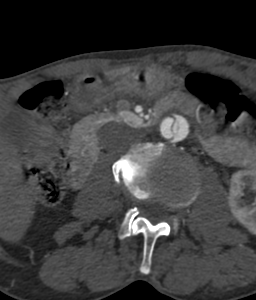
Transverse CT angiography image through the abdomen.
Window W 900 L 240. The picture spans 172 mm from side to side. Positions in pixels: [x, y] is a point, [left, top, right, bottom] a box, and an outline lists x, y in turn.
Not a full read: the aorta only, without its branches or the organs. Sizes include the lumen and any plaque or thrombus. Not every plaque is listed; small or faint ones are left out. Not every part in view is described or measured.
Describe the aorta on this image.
Abdominal aorta outline [172, 115, 183, 117, 188, 124, 187, 134, 181, 140, 175, 142, 171, 142, 164, 137, 160, 131, 161, 122, 166, 117]: dissected, with a true and a false lumen, about 19 mm across. True lumen: outline [166, 117, 173, 119, 173, 124, 171, 126, 173, 136, 170, 138, 164, 137, 160, 131, 160, 124], on the right side. False lumen: outline [175, 115, 179, 115, 186, 120, 188, 132, 181, 140, 171, 142, 174, 136, 172, 126, 174, 124], on the left side, about 420 HU.